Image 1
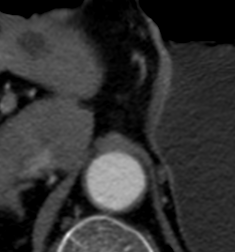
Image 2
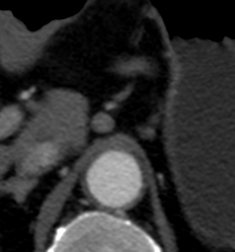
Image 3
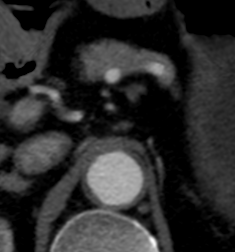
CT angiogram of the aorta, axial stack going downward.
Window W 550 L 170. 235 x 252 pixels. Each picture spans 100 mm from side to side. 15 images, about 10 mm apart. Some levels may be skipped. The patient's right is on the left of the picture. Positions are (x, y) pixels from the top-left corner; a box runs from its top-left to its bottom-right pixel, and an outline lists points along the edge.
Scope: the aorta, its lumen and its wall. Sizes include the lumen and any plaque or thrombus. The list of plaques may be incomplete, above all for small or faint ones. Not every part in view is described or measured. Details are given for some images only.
Image 3. Aorta (88, 152)-(140, 203): single lumen, without aneurysm or stenosis, about 22 mm across.
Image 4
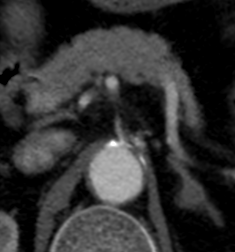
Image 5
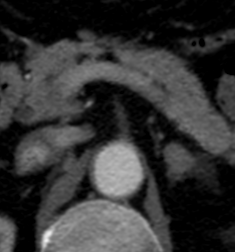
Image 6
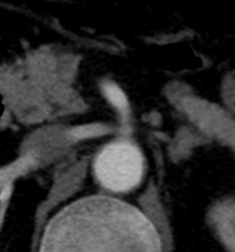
Image 5. Abdominal aorta (96, 144)-(140, 195): not aneurysmal, dissected or narrowed, measuring 22 by 19 mm.
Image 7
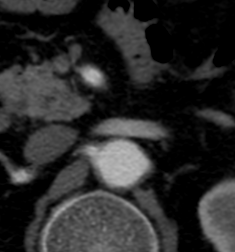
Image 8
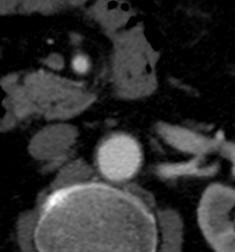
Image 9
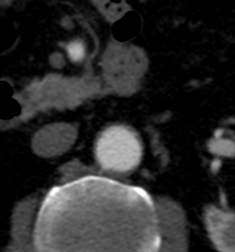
Image 7. Abdominal aorta (94, 141)-(147, 186): no aneurysm, dissection or stenosis, measuring 22 by 19 mm.
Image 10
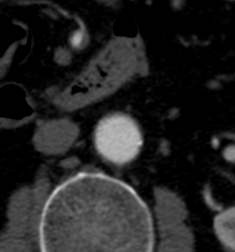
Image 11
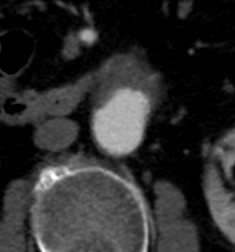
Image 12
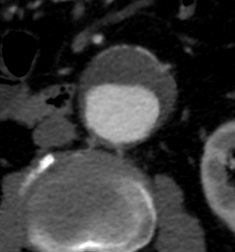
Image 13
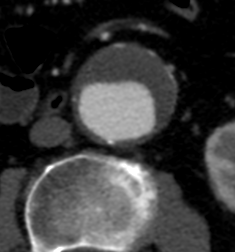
Image 11. Abdominal aorta (92, 59)-(162, 156): aneurysmal dilatation, about 28 mm wide, cut at a slant. Lumen: (119, 124), on the posterior side. Non-calcified plaque or thrombus: (132, 75), on the anterior side.
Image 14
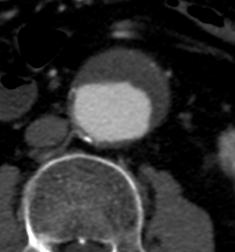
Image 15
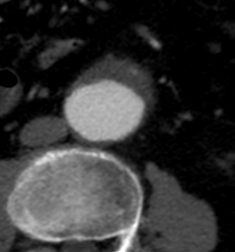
Image 15. Abdominal aorta (64, 61)-(151, 143): aneurysm, 39 x 32 mm. Lumen: (104, 111), on the right posterior side. Non-calcified plaque or thrombus: (123, 75), on the left anterior side.
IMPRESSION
Aneurysm of the abdominal aorta, seen from images 11 to 15, widest on image 13 (short axis about 42 mm). Mild dilatation of the aorta, seen on image 4. Calcified and non-calcified wall material.